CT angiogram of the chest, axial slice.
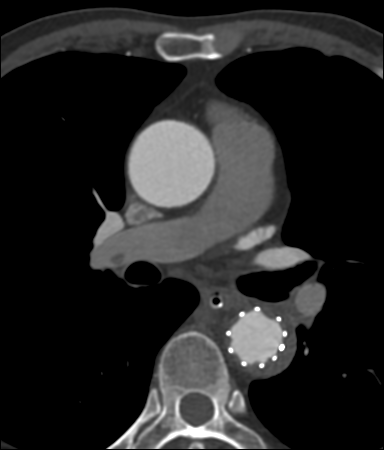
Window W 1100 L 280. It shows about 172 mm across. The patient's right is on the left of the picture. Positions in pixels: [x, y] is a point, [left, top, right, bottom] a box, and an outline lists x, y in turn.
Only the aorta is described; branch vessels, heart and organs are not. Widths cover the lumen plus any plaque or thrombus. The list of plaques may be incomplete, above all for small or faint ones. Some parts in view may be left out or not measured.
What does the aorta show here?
Proximal ascending aorta: outline [161, 120, 176, 120, 194, 126, 209, 140, 216, 153, 215, 168, 207, 187, 194, 200, 180, 206, 156, 206, 145, 201, 134, 190, 129, 179, 128, 160, 134, 141, 145, 128]
- finding: borderline in width, below aneurysm size; no dissection or stenosis
- size: about 39 mm across
- contrast-filled lumen: about 470 HU
Descending thoracic aorta: outline [261, 309, 270, 309, 281, 314, 291, 324, 296, 335, 296, 350, 291, 361, 281, 371, 271, 375, 255, 375, 245, 371, 234, 360, 230, 346, 231, 326, 246, 312]
- finding: dissection, with two lumens
- size: about 30 mm across
- true lumen: outline [249, 311, 273, 318, 280, 325, 278, 329, 281, 336, 281, 339, 272, 341, 272, 344, 276, 345, 276, 353, 267, 352, 266, 362, 256, 358, 252, 365, 248, 365, 245, 359, 237, 356, 230, 345, 233, 334, 231, 326], on the right anterior side, near 480 HU
- false lumen: [270, 313], on the anterior side; outline [281, 317, 291, 324, 296, 335, 296, 348, 291, 350, 291, 361, 281, 371, 271, 375, 255, 375, 245, 371, 243, 366, 257, 365, 262, 368, 268, 361, 273, 362, 276, 359, 278, 351, 286, 349, 284, 338, 287, 332, 282, 329], on the left posterior side
Bright stent struts ring the lumen.
The ascending aorta is spared here and on the rest of the scan: Stanford type B.